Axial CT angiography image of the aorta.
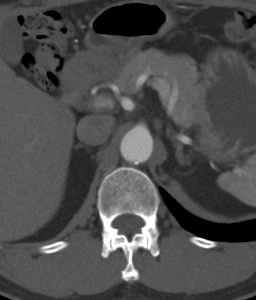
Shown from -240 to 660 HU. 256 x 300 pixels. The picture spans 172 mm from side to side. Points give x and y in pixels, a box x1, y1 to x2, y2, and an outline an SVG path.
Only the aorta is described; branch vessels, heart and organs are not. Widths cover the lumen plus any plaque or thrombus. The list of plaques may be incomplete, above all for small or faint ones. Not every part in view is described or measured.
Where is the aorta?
x1=122 y1=128 x2=151 y2=163.
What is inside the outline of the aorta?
Lumen: near 340 HU.
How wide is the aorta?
23 x 20 mm.
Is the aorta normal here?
Single lumen, without aneurysm or stenosis.